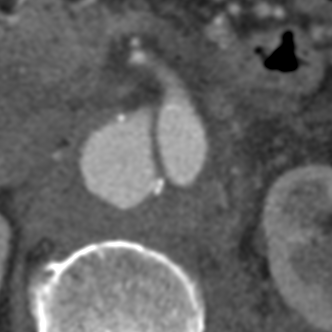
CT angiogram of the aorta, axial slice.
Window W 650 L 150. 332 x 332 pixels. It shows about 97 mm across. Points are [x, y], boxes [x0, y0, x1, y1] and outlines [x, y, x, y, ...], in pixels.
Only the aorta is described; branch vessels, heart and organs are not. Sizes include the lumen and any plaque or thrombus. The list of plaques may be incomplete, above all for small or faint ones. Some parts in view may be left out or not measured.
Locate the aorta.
[82, 107, 205, 214].
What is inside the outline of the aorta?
True lumen: outline [163, 107, 184, 113, 203, 130, 203, 160, 189, 184, 177, 184, 163, 163, 158, 142, 158, 119], along the left wall, about 250 HU. False lumen: outline [136, 113, 148, 116, 150, 160, 155, 174, 148, 195, 129, 207, 122, 200, 110, 202, 87, 186, 82, 155, 89, 139, 101, 127, 122, 123], on the right side, near 240 HU. Non-calcified plaque or thrombus: outline [149, 125, 157, 128, 164, 170, 153, 167], on the left anterior side; outline [167, 177, 177, 185, 185, 185, 182, 195, 162, 211, 136, 214, 132, 207, 151, 193, 159, 196], on the posterior side.
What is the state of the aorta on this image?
Dissection.
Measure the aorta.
Measuring 36 by 30 mm.